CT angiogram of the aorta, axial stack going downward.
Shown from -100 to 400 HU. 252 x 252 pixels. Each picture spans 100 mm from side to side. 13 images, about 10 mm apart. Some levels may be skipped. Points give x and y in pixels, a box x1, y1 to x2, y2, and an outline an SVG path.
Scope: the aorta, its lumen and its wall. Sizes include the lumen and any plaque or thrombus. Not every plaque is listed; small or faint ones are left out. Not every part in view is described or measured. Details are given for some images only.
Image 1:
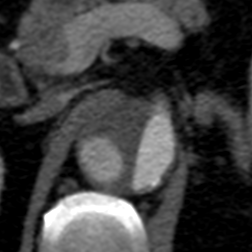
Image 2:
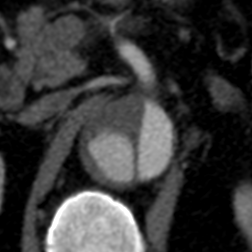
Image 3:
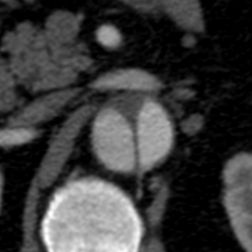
Image 3. Abdominal aorta x1=95 y1=94 x2=171 y2=169: dissection, with two lumens, measuring 32 by 30 mm. True lumen: (x=154, y=135), on the left side. False lumen: (x=114, y=141), along the right posterior wall, near 190 HU. Non-calcified wall material: (x=128, y=105), along the anterior wall.
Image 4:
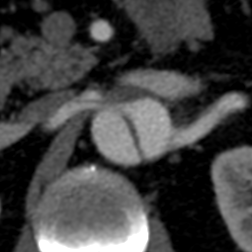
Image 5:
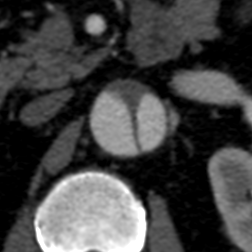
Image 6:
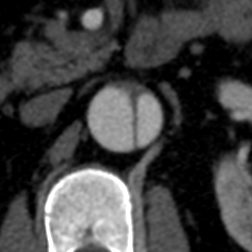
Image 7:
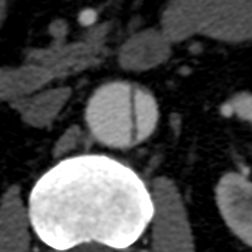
Image 6. Abdominal aorta x1=88 y1=84 x2=161 y2=150: dissection, with two lumens, about 28 mm across. True lumen: (x=149, y=118), along the left wall. False lumen: (x=111, y=118), along the right wall, about 210 HU. Non-calcified wall material: (x=134, y=90), on the anterior side.
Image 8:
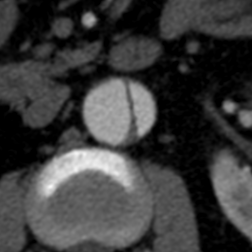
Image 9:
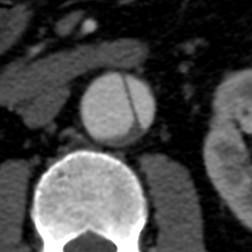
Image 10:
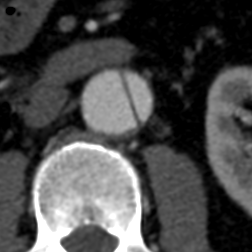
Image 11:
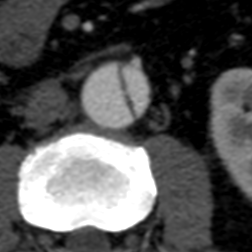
Image 9. Abdominal aorta x1=81 y1=74 x2=153 y2=144: dissection, with two lumens, 29 x 28 mm. True lumen: (x=140, y=95), along the left wall. False lumen: (x=108, y=94), on the right anterior side, about 210 HU. Non-calcified wall material: (x=136, y=131), along the left posterior wall.
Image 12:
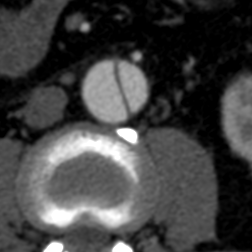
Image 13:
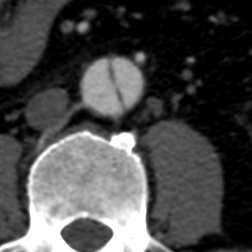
Image 12. Abdominal aorta x1=83 y1=62 x2=146 y2=122: dissection, measuring 26 by 24 mm. True lumen: (x=133, y=84), along the left wall. False lumen: (x=102, y=95), on the right side, about 220 HU.
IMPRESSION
Dissection of the abdominal aorta, seen from images 1 to 13, widest on image 2 (short axis about 36 mm).